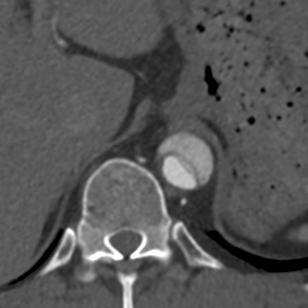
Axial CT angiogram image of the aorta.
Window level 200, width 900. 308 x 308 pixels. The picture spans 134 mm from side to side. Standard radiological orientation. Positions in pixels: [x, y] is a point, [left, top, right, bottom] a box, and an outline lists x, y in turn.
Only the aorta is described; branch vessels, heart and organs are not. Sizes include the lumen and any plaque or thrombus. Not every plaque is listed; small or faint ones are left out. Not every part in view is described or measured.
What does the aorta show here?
Aorta [161, 133, 211, 189]: dissected, with a true and a false lumen, 25 x 22 mm. True lumen: outline [168, 155, 185, 161, 185, 166, 194, 173, 194, 187, 184, 189, 164, 177, 162, 166], along the right posterior wall, near 420 HU. False lumen: outline [178, 133, 194, 136, 208, 147, 211, 172, 203, 183, 196, 178, 198, 173, 192, 172, 186, 166, 183, 158, 179, 159, 172, 150, 161, 151, 161, 145], along the left anterior wall, about 280 HU.